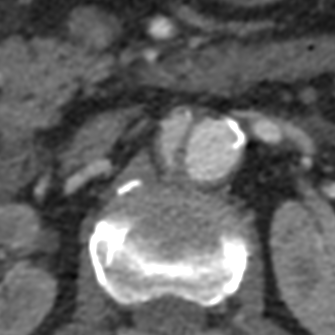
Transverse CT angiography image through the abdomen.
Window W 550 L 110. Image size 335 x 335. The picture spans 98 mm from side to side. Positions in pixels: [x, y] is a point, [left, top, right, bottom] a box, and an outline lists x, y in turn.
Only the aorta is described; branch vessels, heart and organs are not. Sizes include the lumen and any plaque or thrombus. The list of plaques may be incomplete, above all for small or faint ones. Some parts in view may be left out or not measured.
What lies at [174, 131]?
False lumen of the abdominal aorta.
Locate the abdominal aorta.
[155, 111, 246, 186].
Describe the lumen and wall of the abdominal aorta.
True lumen: outline [207, 118, 220, 120, 234, 134, 226, 147, 235, 151, 235, 162, 227, 170, 213, 170, 212, 179, 200, 181, 190, 179, 185, 156, 192, 132], on the left side, about 220 HU. False lumen: [174, 131], on the right anterior side, about 180 HU. Non-calcified plaque or thrombus: [178, 174], along the right posterior wall; [197, 116], on the anterior side. Calcified plaque: [233, 125], on the left anterior side.
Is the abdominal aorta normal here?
Dissection, with two lumens.
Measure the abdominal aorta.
Measuring 27 by 22 mm.